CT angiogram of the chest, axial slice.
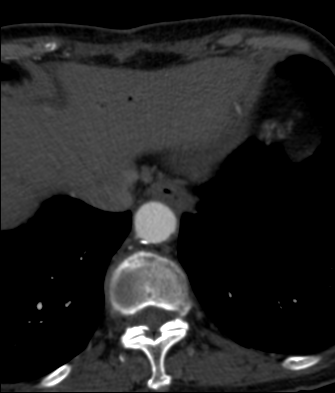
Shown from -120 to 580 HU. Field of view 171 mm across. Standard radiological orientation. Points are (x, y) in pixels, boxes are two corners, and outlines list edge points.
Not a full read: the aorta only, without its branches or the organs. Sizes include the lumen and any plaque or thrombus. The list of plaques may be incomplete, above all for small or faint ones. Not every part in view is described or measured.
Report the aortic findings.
[{"segment": "descending aorta", "location": "outline (149, 202) (164, 204) (173, 213) (176, 224) (175, 236) (172, 239) (162, 243) (143, 243) (135, 236) (135, 215) (143, 204)", "finding": "single lumen, without aneurysm or stenosis", "size": "22 x 22 mm", "contrast-filled lumen": "near 340 HU", "wall calcification": "(144, 242), on the right posterior side"}]